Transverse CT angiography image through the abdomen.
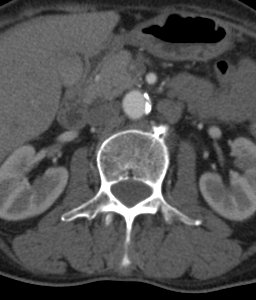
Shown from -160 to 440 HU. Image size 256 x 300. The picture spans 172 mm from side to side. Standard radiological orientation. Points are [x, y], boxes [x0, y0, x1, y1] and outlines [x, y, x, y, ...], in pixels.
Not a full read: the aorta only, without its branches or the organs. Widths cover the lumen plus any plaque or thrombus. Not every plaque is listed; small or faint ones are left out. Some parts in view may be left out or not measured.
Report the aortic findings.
Abdominal aorta [122, 88, 152, 119]: no aneurysm, dissection or stenosis, 22 x 20 mm. Lumen: outline [133, 90, 140, 92, 140, 95, 144, 99, 143, 113, 136, 118, 129, 116, 123, 107, 124, 98], about 240 HU. Wall calcification: [148, 107], along the left wall.